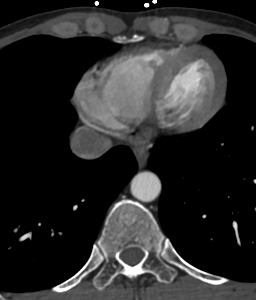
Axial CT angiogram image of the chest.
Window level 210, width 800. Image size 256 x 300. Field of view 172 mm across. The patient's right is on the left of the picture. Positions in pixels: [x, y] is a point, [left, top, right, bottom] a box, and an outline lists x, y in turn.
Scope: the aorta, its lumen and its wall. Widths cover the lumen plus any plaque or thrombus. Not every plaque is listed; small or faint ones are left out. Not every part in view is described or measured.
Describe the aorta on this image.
Descending aorta outline [142, 172, 154, 174, 160, 183, 159, 192, 149, 201, 138, 199, 131, 191, 132, 180, 136, 175]: no aneurysm, dissection or stenosis, measuring 20 by 20 mm. Patent lumen: near 380 HU.